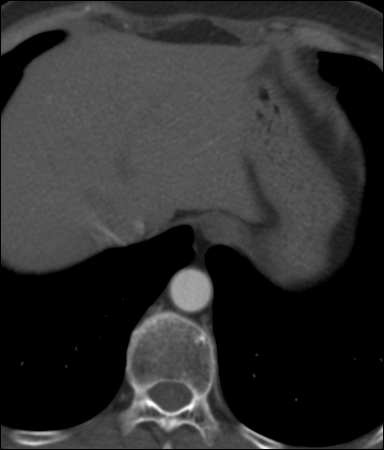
CT angiography of the chest, axial slice.
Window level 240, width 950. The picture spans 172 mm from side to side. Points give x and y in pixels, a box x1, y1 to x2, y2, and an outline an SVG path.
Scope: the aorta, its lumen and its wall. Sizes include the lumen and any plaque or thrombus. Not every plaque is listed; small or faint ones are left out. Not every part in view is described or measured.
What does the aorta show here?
[{"segment": "descending thoracic aorta", "location": "outline M183 270L200 272L209 282V297L199 309L180 308L171 296V284Z", "finding": "single lumen, without aneurysm or stenosis", "size": "18 x 17 mm"}]